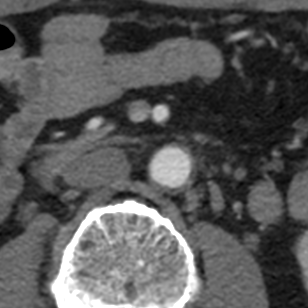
Axial CT angiography image of the abdomen.
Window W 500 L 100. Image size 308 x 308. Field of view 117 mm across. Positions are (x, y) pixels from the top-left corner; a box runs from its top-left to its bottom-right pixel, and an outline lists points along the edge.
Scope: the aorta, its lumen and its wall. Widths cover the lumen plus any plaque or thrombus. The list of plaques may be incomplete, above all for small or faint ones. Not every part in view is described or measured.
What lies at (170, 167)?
Lumen of the abdominal aorta.
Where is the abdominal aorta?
(150, 148)-(194, 191).
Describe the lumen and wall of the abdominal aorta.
Lumen: near 230 HU.
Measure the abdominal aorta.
Measuring 18 by 17 mm.
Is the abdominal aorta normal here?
Single lumen, without aneurysm or stenosis.